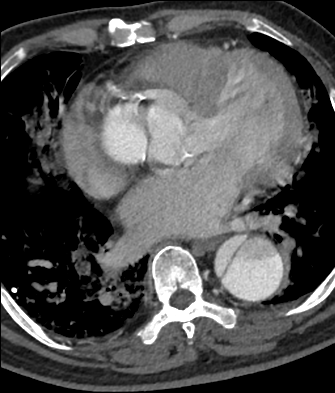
CT angiogram of the chest, axial slice.
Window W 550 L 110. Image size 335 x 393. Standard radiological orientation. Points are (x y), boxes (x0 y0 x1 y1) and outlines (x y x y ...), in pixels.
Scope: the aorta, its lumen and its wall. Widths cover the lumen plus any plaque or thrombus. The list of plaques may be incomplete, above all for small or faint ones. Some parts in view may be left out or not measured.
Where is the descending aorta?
Outline (240 234 245 234 250 238 263 237 277 245 285 253 289 263 289 277 285 287 277 295 267 299 254 300 253 302 237 298 228 290 221 287 221 280 215 271 216 252 228 238).
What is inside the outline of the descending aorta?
True lumen: (226 261), on the right side. False lumen: outline (254 237 263 237 265 240 270 241 282 258 285 274 282 275 278 288 269 296 264 299 252 301 237 298 234 293 241 274 246 248), along the left posterior wall, about 270 HU. Non-calcified plaque or thrombus: outline (274 244 285 253 289 263 287 269 289 277 285 287 277 295 272 297 271 295 279 288 283 275 286 274 283 258 274 247), along the left wall, about 80 HU.
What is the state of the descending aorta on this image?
Dissection.